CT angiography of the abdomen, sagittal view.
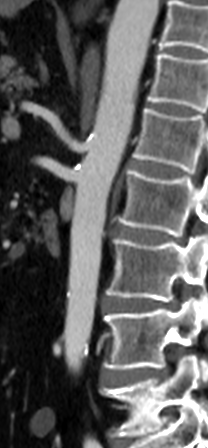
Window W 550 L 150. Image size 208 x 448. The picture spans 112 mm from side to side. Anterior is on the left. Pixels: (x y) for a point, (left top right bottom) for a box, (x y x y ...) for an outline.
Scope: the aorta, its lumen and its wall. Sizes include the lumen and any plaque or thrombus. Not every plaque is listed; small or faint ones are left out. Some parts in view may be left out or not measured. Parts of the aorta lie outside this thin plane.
FINDINGS
Aorta from the descending thoracic part to the abdominal part outline (121 0 158 0 157 12 137 78 131 125 107 192 88 350 77 368 72 368 66 357 64 331 77 194 73 174 77 165 85 159 88 151 81 150 81 146 96 123 104 88 109 30): no aneurysm, dissection or stenosis, up to about 22 mm wide on this picture. Wall calcification: (68 294); (78 167); (86 351); (90 137).
Summary:
No aneurysm, dissection or stenosis here. Atherosclerosis, with aortic wall calcification.